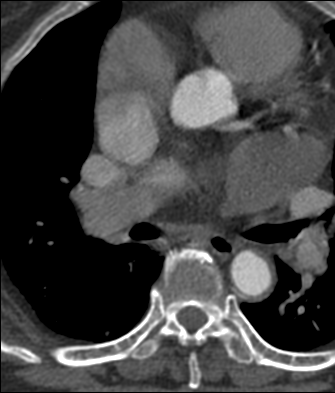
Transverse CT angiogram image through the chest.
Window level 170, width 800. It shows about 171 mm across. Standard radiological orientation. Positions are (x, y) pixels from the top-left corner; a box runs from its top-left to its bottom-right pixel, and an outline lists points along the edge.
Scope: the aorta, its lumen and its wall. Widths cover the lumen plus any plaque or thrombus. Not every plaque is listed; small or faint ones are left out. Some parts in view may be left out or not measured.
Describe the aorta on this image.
Descending thoracic aorta outline (245, 249) (261, 250) (269, 257) (273, 265) (273, 286) (269, 294) (261, 299) (248, 299) (242, 296) (232, 277) (232, 263): not aneurysmal, dissected or narrowed, about 22 mm wide, cut at a slant. Contrast-filled lumen: outline (247, 250) (266, 263) (270, 275) (270, 282) (266, 289) (256, 295) (242, 292) (232, 277) (234, 259) (241, 252), about 360 HU. Non-calcified wall material: (261, 254), on the left anterior side; (263, 294), on the left posterior side.